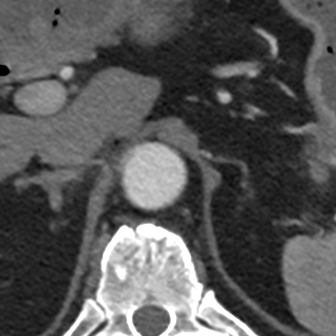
CT angiogram of the aorta, axial slice.
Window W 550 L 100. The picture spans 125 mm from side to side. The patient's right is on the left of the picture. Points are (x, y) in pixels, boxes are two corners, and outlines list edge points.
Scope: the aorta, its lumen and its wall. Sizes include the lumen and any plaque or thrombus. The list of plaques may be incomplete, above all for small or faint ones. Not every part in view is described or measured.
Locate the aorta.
Outline (149, 143) (161, 144) (171, 150) (183, 166) (182, 186) (160, 206) (139, 205) (129, 197) (123, 182) (123, 172) (131, 152) (136, 146).
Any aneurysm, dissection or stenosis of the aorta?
No aneurysm, dissection or stenosis.
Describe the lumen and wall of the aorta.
Contrast-filled lumen: about 230 HU.
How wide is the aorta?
Measuring 24 by 23 mm.